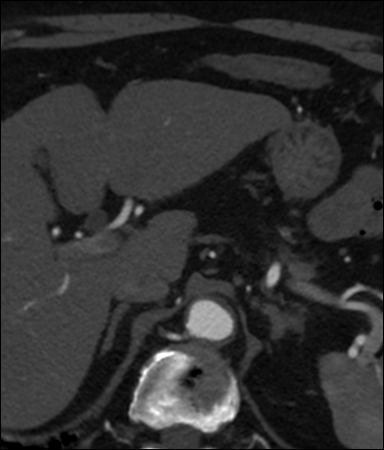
Transverse CT angiography image through the aorta.
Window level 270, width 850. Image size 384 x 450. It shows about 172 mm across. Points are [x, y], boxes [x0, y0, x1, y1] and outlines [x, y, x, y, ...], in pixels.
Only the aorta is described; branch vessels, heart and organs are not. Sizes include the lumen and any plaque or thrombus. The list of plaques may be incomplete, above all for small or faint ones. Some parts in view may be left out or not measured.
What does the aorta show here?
Aorta: outline [198, 297, 224, 297, 236, 309, 239, 332, 227, 344, 207, 344, 188, 328, 192, 303]
- finding: not aneurysmal, dissected or narrowed
- size: about 23 mm across
- contrast-filled lumen: outline [198, 302, 212, 302, 228, 315, 231, 319, 231, 328, 227, 335, 209, 338, 197, 335, 188, 328, 191, 310]
- non-calcified wall material: outline [211, 297, 224, 297, 237, 312, 239, 332, 224, 345, 211, 345, 203, 341, 203, 338, 221, 339, 227, 336, 233, 327, 233, 320, 211, 300], on the left side